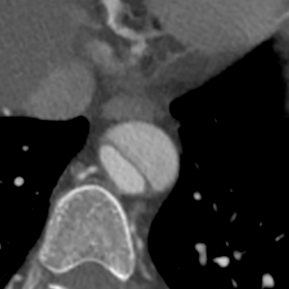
Transverse CT angiography image through the chest.
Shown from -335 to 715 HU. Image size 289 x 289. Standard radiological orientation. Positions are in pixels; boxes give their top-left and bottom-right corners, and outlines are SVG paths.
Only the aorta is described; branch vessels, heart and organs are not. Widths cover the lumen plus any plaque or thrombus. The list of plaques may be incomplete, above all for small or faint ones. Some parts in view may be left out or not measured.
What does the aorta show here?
Descending thoracic aorta: x1=101 y1=123 x2=176 y2=193
- finding: dissection
- true lumen: (x=124, y=173), on the right posterior side
- false lumen: outline M122 123H148L171 142L176 151V172L161 189H155L147 176L108 138V132Z, on the left anterior side, near 320 HU